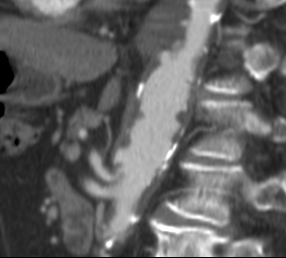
Sagittal CT angiography reformat of the abdominal aorta.
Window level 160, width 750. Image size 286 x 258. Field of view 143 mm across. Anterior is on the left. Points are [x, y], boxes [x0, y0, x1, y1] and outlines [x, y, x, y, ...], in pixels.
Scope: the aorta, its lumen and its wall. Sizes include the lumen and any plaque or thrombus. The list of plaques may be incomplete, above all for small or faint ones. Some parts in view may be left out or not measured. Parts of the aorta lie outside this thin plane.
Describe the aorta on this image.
[{"segment": "aorta from the descending thoracic part to the abdominal part", "location": "outline [183, 0, 226, 2, 211, 27, 202, 72, 191, 96, 193, 106, 168, 165, 158, 180, 151, 181, 157, 184, 147, 192, 131, 230, 119, 242, 104, 245, 97, 236, 102, 235, 113, 205, 114, 199, 108, 197, 114, 182, 113, 156, 128, 130, 137, 84]", "finding": "mildly dilated in the abdominal part", "size": "up to about 28 mm wide on this picture", "lumen": "outline [202, 0, 220, 0, 203, 14, 211, 25, 195, 61, 187, 107, 176, 117, 179, 127, 152, 180, 142, 181, 134, 209, 119, 216, 128, 223, 123, 235, 103, 237, 116, 212, 108, 196, 115, 153, 132, 142, 160, 52, 183, 43, 180, 22, 193, 18]", "non-calcified wall material": "outline [137, 95, 141, 97, 139, 104, 141, 113, 135, 119, 130, 131, 131, 142, 127, 146, 120, 145, 120, 141, 128, 130, 132, 115, 130, 110, 137, 102, 135, 100]; outline [183, 0, 187, 0, 190, 9, 187, 18, 179, 22, 185, 29, 185, 36, 182, 41, 175, 40, 170, 50, 161, 50, 163, 34, 171, 25, 174, 14]; outline [190, 98, 193, 99, 190, 115, 186, 124, 181, 125, 177, 117, 180, 111, 187, 110, 187, 101]", "wall calcification": "[109, 244]; [133, 219]; [140, 88]; [169, 153]; [193, 2]; [213, 18]"}]